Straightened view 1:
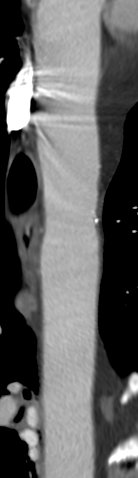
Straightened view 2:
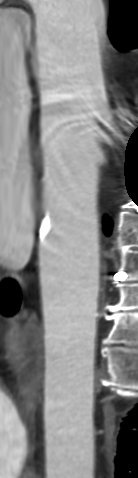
CT angiography: the aorta straightened along its center line, two perpendicular views.
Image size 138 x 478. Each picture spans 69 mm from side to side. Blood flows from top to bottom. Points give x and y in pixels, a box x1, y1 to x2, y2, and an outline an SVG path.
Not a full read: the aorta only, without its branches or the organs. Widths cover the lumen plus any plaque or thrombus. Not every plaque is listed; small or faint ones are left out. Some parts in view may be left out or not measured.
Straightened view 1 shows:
Aorta from the ascending part to the descending thoracic part x1=33 y1=0 x2=106 y2=477: not aneurysmal, dissected or narrowed, up to about 32 mm wide on this picture. Calcified plaque: (x=96, y=220).
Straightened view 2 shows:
Aorta from the ascending part to the descending thoracic part x1=27 y1=0 x2=108 y2=477: single lumen, without aneurysm or stenosis, up to about 32 mm wide on this picture. Calcified plaque: (x=44, y=227).
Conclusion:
No aneurysm, dissection or stenosis here. Atherosclerosis, with calcified plaque.